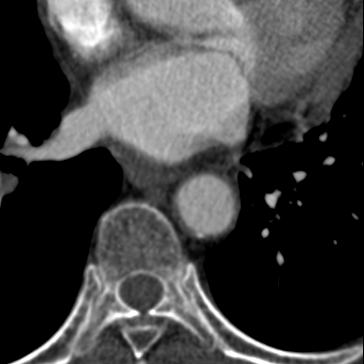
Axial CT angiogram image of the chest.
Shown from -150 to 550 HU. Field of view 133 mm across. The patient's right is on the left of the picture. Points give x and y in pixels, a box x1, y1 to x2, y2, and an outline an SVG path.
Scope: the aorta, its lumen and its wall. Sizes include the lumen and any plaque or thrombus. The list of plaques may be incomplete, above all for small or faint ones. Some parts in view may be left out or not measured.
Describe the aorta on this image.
Descending thoracic aorta: x1=175 y1=169 x2=242 y2=236
- finding: single lumen, without aneurysm or stenosis
- size: diameter about 25 mm
- lumen: (x=205, y=205)
- non-calcified wall material: (x=236, y=199), on the left anterior side, about 50 HU